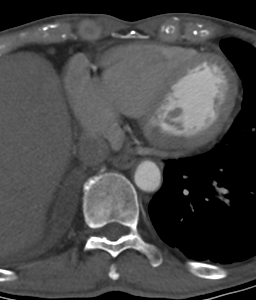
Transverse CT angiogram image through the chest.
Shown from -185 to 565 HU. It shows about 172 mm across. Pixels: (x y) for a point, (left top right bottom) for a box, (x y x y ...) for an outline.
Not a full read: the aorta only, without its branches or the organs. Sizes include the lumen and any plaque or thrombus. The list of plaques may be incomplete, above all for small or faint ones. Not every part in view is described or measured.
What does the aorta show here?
Descending thoracic aorta: (132 161 160 190)
- finding: no aneurysm, dissection or stenosis
- size: diameter about 20 mm
- patent lumen: about 310 HU